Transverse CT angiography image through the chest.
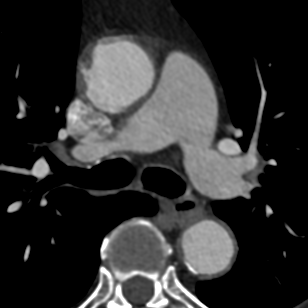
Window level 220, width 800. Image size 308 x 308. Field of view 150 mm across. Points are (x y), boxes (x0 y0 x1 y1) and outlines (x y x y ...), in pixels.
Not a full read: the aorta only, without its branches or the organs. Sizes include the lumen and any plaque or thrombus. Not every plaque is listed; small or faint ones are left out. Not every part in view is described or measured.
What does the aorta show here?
Ascending aorta (75 37 153 111): borderline calibre; not dissected or narrowed, about 37 mm across. Non-calcified wall material: outline (90 44 93 45 91 65 88 68 82 65 80 68 86 86 85 92 82 93 78 87 75 70 81 53), on the right side, about 60 HU.
Descending aorta (177 220 235 278): not aneurysmal, dissected or narrowed, about 29 mm across. Lumen: outline (202 220 212 220 219 224 232 240 230 261 222 270 212 274 199 272 184 256 181 245 183 233 191 225). Non-calcified wall material: (180 251), on the right side. Calcified plaque: (191 269), along the right posterior wall.